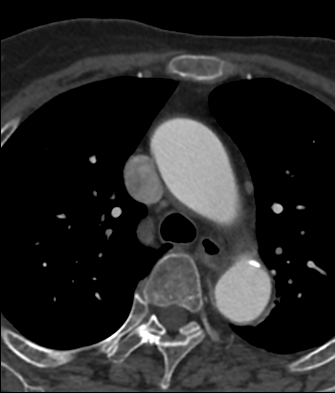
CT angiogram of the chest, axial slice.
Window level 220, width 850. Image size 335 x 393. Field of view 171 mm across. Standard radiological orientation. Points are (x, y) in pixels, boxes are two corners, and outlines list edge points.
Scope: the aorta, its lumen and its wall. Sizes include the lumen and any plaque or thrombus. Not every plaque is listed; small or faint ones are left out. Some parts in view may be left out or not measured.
Findings:
Ascending aorta outline (174, 118) (189, 119) (205, 126) (222, 146) (231, 169) (236, 194) (235, 214) (227, 222) (220, 222) (198, 213) (182, 202) (166, 185) (152, 151) (152, 138) (162, 124): single lumen, without dissection or stenosis; this cut does not show the true width, cut lengthwise, about 34 mm wide.
Descending thoracic aorta outline (244, 257) (257, 257) (260, 260) (260, 268) (269, 278) (269, 297) (264, 308) (253, 319) (236, 321) (219, 310) (216, 305) (215, 288) (221, 277): not aneurysmal, dissected or narrowed, about 27 mm wide, cut at a slant. Contrast-filled lumen: about 370 HU. Calcified plaque: (257, 264), along the anterior wall.
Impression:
No dissection or stenosis here. Atherosclerosis, with calcified plaque.